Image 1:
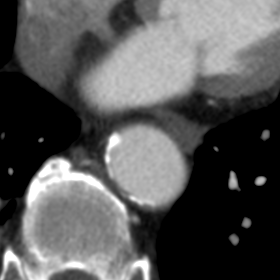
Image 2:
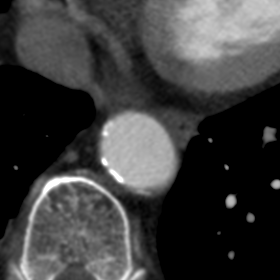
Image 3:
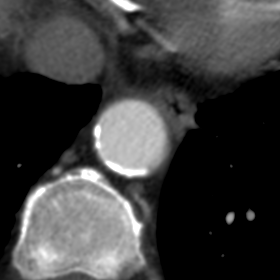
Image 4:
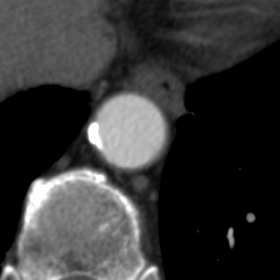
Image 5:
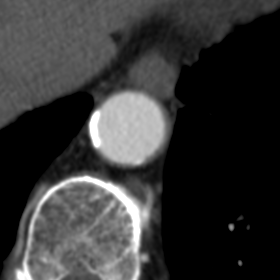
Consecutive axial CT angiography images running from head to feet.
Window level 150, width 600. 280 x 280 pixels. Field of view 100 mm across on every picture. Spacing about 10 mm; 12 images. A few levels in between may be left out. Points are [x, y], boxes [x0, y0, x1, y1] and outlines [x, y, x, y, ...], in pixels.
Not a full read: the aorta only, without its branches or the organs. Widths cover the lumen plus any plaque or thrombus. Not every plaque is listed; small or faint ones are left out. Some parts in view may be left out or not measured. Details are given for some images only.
Image 2. Descending thoracic aorta [102, 113, 174, 187]: single lumen, without aneurysm or stenosis, measuring 29 by 24 mm. Wall calcification: [120, 179], on the right posterior side.
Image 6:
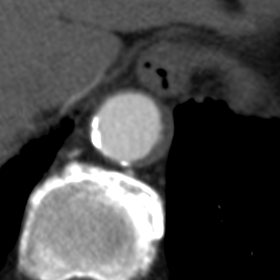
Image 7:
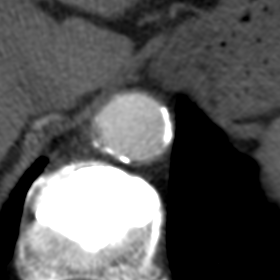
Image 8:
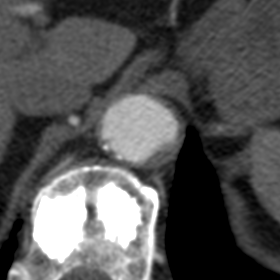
Image 6. Aorta [90, 87, 176, 166]: single lumen, without aneurysm or stenosis, diameter about 30 mm. Patent lumen: [136, 126]. Non-calcified wall material: [165, 136], along the left wall. Wall calcification: [96, 140], on the right side; [124, 163], on the posterior side.
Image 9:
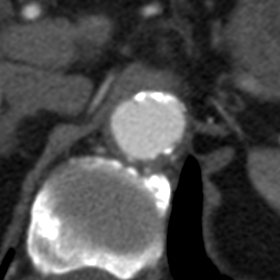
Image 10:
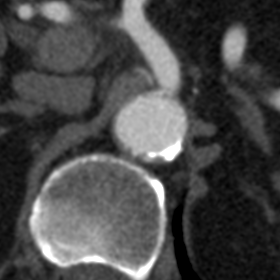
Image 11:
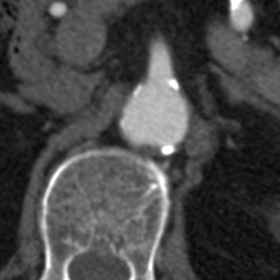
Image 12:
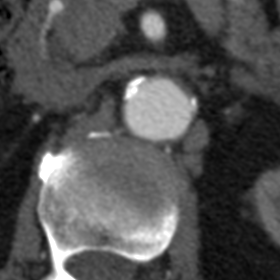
Image 12. Aorta [126, 77, 192, 138]: single lumen, without aneurysm or stenosis, 25 x 22 mm. Wall calcification: [134, 90], on the right anterior side.
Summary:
Mild dilatation of the aorta, seen from images 8 to 9. No dissection or stenosis on these images. Atherosclerosis, with calcified and non-calcified wall material.